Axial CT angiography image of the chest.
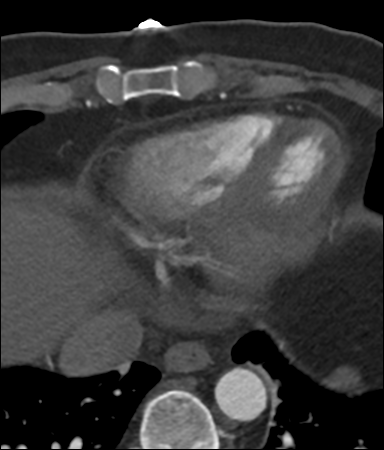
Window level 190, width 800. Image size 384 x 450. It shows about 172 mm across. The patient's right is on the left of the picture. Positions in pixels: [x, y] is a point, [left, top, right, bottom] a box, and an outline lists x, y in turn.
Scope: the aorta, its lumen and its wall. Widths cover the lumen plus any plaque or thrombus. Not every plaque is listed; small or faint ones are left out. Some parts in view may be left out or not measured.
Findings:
Descending thoracic aorta outline [234, 368, 248, 369, 256, 374, 266, 389, 266, 407, 250, 420, 231, 419, 216, 402, 216, 384]: no aneurysm, dissection or stenosis, diameter about 24 mm. Contrast-filled lumen: about 330 HU.
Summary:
No aneurysm, dissection or stenosis here.